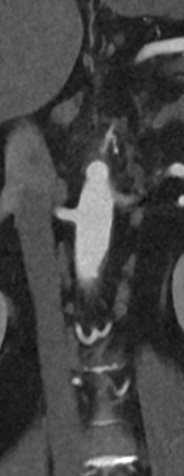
Coronal CT angiogram reformat of the abdominal aorta.
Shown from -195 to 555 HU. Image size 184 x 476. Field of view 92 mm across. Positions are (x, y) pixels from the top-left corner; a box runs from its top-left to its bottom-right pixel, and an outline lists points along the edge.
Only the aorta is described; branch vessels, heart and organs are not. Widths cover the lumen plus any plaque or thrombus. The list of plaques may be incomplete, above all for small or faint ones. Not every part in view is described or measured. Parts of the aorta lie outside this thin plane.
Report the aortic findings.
Abdominal aorta outline (92, 161) (103, 161) (106, 164) (109, 185) (113, 195) (120, 197) (120, 200) (116, 200) (112, 207) (108, 249) (97, 269) (97, 275) (92, 279) (92, 283) (81, 283) (74, 259) (76, 224) (66, 218) (66, 213) (77, 208) (86, 182) (86, 168): single lumen, without aneurysm or stenosis, up to about 19 mm wide on this picture.